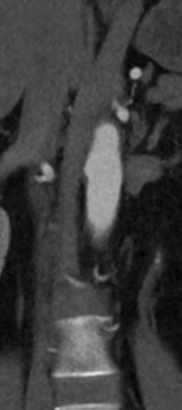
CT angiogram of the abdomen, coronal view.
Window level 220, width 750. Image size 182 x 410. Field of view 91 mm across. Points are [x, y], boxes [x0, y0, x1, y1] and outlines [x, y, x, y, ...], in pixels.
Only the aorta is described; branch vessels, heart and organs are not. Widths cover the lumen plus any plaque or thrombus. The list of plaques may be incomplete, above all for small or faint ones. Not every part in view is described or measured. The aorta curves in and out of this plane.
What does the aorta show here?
Abdominal aorta [84, 123, 121, 230]: no aneurysm, dissection or stenosis, greatest width here about 18 mm.